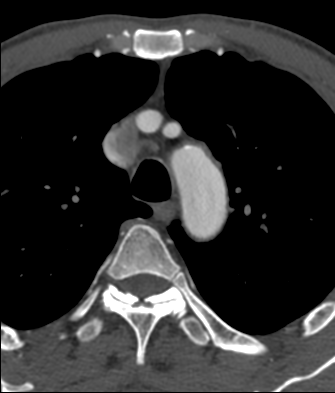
Axial CT angiogram image of the upper chest.
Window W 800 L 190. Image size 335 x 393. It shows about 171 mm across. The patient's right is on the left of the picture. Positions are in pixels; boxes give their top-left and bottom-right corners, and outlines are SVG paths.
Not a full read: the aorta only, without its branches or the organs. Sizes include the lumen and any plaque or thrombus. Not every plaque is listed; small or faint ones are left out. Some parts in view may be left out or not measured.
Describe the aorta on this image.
Aortic arch x1=172 y1=145 x2=224 y2=236: single lumen, without aneurysm or stenosis, cut lengthwise, about 22 mm wide. Lumen: near 340 HU.